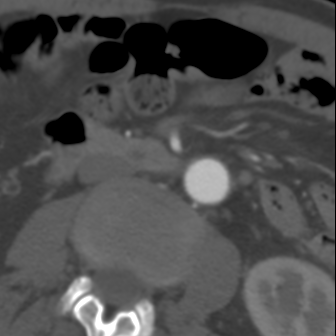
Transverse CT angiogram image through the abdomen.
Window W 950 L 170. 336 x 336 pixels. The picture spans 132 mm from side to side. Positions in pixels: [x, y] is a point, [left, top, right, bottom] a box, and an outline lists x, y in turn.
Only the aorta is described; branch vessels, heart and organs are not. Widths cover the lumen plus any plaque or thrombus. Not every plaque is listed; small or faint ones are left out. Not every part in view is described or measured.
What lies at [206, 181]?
Lumen of the abdominal aorta.
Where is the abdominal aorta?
Outline [199, 160, 214, 160, 226, 171, 228, 188, 219, 200, 202, 202, 186, 188, 186, 173].
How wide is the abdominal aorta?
Diameter about 17 mm.
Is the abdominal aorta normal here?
No aneurysm, dissection or stenosis.
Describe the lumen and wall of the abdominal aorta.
Lumen: near 380 HU.